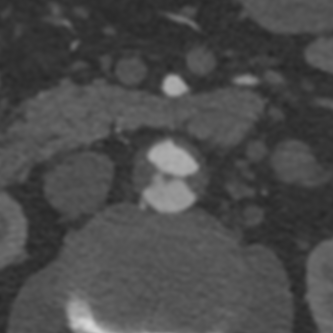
CT angiography of the abdomen, axial slice.
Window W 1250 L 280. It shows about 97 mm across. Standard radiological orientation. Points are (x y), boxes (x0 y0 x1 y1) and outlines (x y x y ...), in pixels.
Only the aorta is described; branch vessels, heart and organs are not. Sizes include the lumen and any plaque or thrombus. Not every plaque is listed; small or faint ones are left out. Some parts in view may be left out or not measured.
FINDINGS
Abdominal aorta outline (163 135 188 139 205 163 205 177 196 198 179 212 160 212 149 205 142 198 135 177 139 152 152 139): dissected, with a true and a false lumen, diameter about 22 mm. True lumen: outline (163 139 172 139 193 156 198 163 193 175 163 173 146 159 148 150), on the anterior side. False lumen: (166 190), about 360 HU.
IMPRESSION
Dissection of the abdominal aorta.